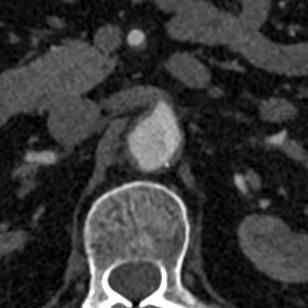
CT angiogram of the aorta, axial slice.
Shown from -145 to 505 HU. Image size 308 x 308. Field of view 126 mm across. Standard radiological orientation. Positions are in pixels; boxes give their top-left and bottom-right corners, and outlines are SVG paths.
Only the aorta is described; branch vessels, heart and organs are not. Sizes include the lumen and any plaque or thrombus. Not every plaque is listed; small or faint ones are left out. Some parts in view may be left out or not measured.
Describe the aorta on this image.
Aorta: x1=130 y1=109 x2=181 y2=170
- finding: single lumen, without aneurysm or stenosis
- size: 25 x 21 mm
- patent lumen: near 240 HU
- non-calcified wall material: (x=174, y=157), on the left posterior side, about 70 HU